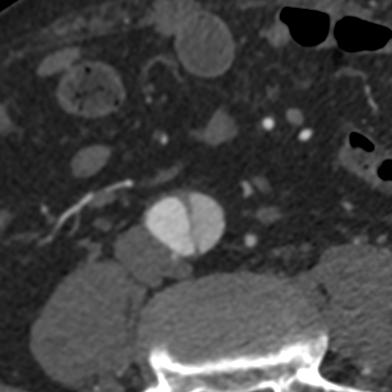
CT angiogram of the abdomen, axial slice.
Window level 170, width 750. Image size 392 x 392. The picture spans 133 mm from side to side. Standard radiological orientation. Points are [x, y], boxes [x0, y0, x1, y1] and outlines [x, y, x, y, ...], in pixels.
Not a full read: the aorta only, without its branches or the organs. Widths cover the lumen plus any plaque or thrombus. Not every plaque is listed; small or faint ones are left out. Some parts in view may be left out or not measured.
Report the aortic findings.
[{"segment": "abdominal aorta", "location": "outline [191, 195, 206, 197, 216, 205, 222, 229, 204, 251, 176, 255, 150, 231, 148, 212, 163, 199, 183, 201]", "finding": "dissected, with a true and a false lumen", "size": "26 x 20 mm", "true lumen": "outline [163, 199, 178, 199, 189, 220, 194, 212, 200, 215, 199, 224, 190, 220, 190, 231, 199, 228, 202, 240, 194, 240, 194, 251, 188, 255, 174, 253, 148, 227, 148, 212], along the right wall, about 320 HU", "false lumen": "outline [194, 195, 210, 199, 220, 211, 222, 229, 210, 245, 205, 244, 201, 235, 201, 215], along the left wall, about 230 HU"}]